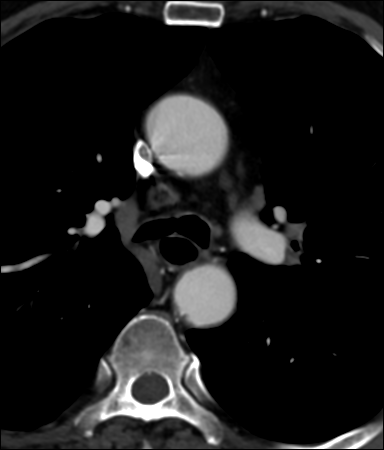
Axial CT angiography image of the chest.
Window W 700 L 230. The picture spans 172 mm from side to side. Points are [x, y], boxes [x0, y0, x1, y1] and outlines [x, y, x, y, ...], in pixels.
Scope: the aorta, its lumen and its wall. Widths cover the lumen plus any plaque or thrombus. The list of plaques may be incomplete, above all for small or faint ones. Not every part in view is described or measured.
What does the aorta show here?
Ascending aorta outline [171, 96, 189, 96, 209, 105, 219, 115, 225, 127, 224, 152, 221, 158, 203, 173, 174, 173, 147, 147, 149, 115, 164, 99]: borderline in width, below aneurysm size; no dissection or stenosis, measuring 38 by 34 mm. Patent lumen: near 340 HU.
Descending aorta outline [202, 266, 218, 267, 230, 278, 234, 292, 233, 305, 228, 314, 215, 323, 190, 324, 184, 321, 176, 310, 174, 290, 187, 272]: single lumen, without aneurysm or stenosis, measuring 28 by 26 mm.